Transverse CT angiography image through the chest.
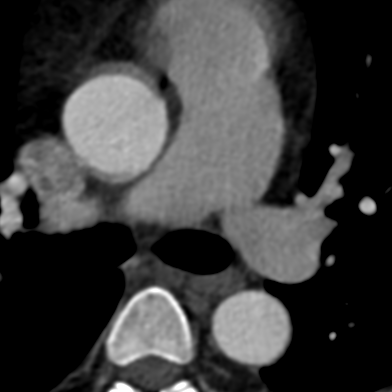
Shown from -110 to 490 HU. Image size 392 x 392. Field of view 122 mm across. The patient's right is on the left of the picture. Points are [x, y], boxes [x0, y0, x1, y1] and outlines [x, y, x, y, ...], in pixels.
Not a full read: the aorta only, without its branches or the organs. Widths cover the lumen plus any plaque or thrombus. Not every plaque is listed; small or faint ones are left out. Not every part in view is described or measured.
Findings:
Ascending aorta [63, 75, 165, 175]: no aneurysm, dissection or stenosis, about 32 mm across.
Descending thoracic aorta [213, 291, 287, 363]: unremarkable, diameter about 23 mm. Lumen: about 290 HU.
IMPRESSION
No aneurysm, dissection or stenosis here.